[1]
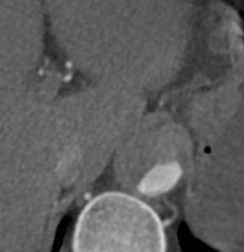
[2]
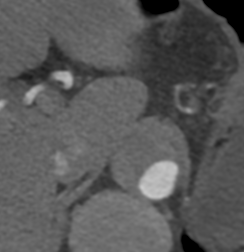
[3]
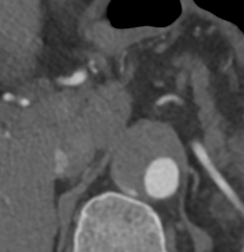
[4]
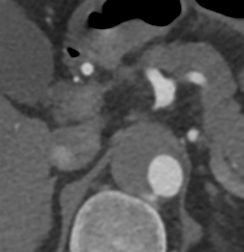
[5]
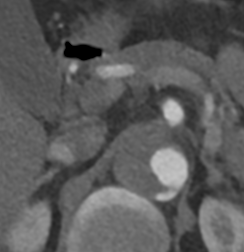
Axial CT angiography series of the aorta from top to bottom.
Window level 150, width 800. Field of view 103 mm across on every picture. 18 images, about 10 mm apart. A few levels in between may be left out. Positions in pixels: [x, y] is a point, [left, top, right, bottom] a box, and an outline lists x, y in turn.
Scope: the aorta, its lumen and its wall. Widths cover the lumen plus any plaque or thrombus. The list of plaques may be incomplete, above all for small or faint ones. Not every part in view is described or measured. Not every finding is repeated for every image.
Image 3. Aorta [113, 132, 177, 197]: dissected, with a true and a false lumen, about 28 mm across. True lumen: [161, 178], along the left posterior wall. False lumen: [134, 157], on the right anterior side, near 70 HU.
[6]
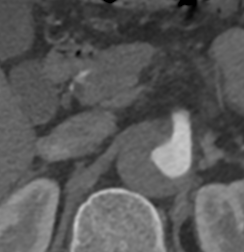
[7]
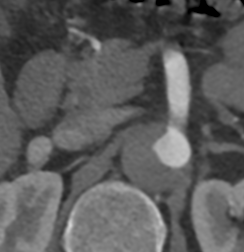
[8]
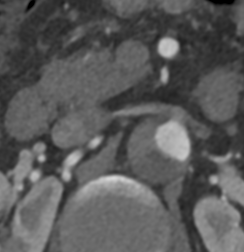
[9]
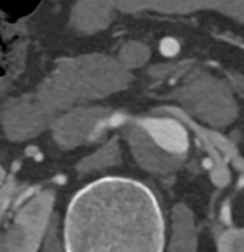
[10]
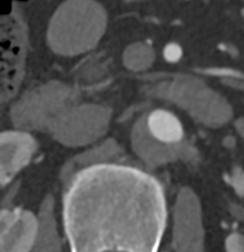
Image 10. Abdominal aorta [134, 112, 182, 162]: dissected, with a true and a false lumen, about 21 mm across. True lumen: [164, 126], along the left anterior wall. False lumen: [152, 148], on the right posterior side, near 60 HU.
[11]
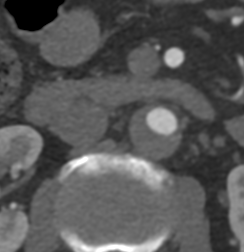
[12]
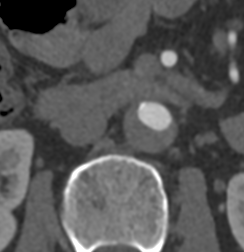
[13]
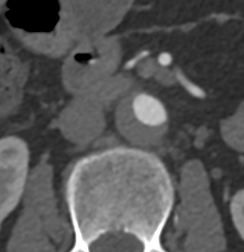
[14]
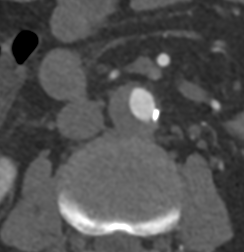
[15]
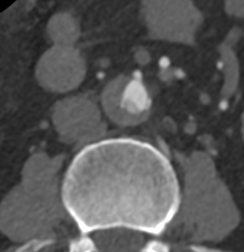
Image 14. Abdominal aorta [110, 85, 158, 133]: dissection, with two lumens, about 21 mm across. True lumen: [141, 102], on the left anterior side. False lumen: [122, 113], along the right posterior wall, near 50 HU. Calcified plaque: [156, 113], on the left side.
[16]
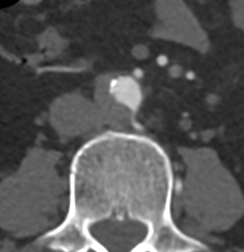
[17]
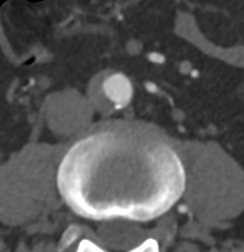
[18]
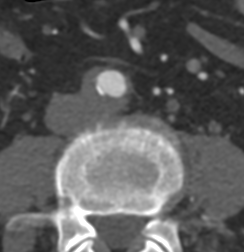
Image 18. Abdominal aorta [83, 66, 128, 109]: dissection, with two lumens, diameter about 19 mm. True lumen: [111, 83], on the left anterior side. False lumen: [123, 97], on the left posterior side, near 60 HU. Non-calcified wall material: [100, 100], on the right posterior side.
IMPRESSION
Dissection of the aorta, seen from images 1 to 18, widest on image 6 (short axis about 30 mm). Calcified plaque.